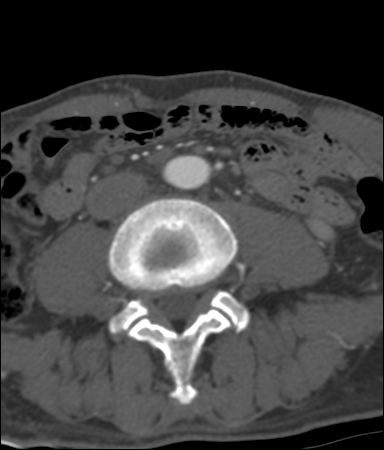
CT angiogram of the abdomen, axial slice.
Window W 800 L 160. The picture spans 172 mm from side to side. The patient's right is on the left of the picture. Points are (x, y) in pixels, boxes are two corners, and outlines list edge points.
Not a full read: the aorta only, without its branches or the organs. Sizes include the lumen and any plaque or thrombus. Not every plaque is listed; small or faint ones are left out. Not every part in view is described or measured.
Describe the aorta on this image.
[{"segment": "abdominal aorta", "location": "outline (188, 156) (195, 156) (207, 165) (204, 181) (194, 186) (180, 186) (171, 182) (167, 178) (168, 164) (174, 159)", "finding": "single lumen, without aneurysm or stenosis", "size": "about 14 mm wide, cut at a slant"}]